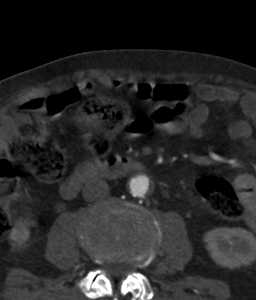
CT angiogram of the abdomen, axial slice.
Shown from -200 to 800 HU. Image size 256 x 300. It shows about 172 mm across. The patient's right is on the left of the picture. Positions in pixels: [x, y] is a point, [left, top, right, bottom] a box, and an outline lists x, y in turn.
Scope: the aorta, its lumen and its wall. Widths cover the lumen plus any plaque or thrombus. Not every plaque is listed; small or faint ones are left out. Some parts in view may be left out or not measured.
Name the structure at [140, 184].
Lumen of the abdominal aorta.
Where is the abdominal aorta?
Outline [136, 174, 146, 174, 154, 182, 153, 192, 145, 198, 132, 196, 130, 194, 129, 181].
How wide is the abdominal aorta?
Measuring 18 by 17 mm.
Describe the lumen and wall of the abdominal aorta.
Lumen: outline [138, 175, 144, 175, 148, 178, 148, 188, 144, 194, 139, 193, 139, 195, 136, 196, 136, 192, 131, 191, 129, 183, 133, 177]. Non-calcified plaque or thrombus: outline [150, 177, 154, 182, 154, 190, 146, 197, 144, 195, 149, 188], along the left wall, near 50 HU.
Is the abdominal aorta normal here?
No aneurysm, dissection or stenosis.